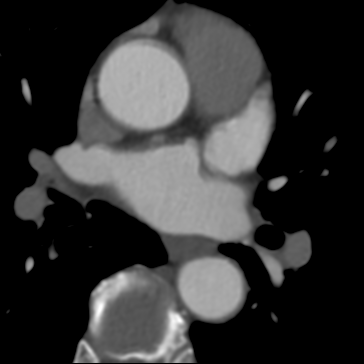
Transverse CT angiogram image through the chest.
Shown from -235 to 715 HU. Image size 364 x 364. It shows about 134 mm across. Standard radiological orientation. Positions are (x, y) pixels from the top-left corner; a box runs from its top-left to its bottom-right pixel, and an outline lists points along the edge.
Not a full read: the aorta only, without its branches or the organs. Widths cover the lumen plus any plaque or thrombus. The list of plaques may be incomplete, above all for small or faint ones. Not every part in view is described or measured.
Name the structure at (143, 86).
Contrast-filled lumen of the ascending aorta.
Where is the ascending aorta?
(99, 41)-(187, 128).
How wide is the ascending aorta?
Measuring 34 by 31 mm.
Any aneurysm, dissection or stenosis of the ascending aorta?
No aneurysm, dissection or stenosis.
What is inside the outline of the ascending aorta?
Contrast-filled lumen: about 410 HU.
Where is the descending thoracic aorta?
(179, 258)-(240, 317).
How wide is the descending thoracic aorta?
About 23 mm across.
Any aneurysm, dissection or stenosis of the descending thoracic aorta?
No aneurysm, dissection or stenosis.
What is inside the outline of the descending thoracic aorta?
Contrast-filled lumen: near 390 HU.